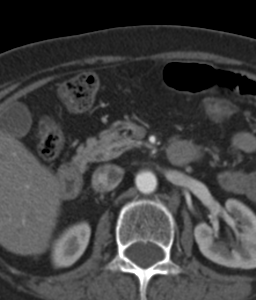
CT angiogram of the abdomen, axial slice.
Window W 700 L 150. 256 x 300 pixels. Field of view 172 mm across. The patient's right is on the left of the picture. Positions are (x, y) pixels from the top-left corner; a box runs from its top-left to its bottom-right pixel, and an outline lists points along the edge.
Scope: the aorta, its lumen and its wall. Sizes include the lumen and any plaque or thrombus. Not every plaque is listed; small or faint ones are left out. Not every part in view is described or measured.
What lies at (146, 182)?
Patent lumen of the abdominal aorta.
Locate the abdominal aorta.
(136, 172)-(156, 193).
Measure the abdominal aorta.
Diameter about 15 mm.
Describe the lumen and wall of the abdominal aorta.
Patent lumen: near 330 HU.
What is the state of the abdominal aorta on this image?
Single lumen, without aneurysm or stenosis.